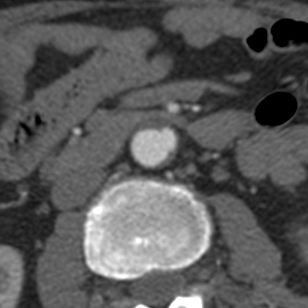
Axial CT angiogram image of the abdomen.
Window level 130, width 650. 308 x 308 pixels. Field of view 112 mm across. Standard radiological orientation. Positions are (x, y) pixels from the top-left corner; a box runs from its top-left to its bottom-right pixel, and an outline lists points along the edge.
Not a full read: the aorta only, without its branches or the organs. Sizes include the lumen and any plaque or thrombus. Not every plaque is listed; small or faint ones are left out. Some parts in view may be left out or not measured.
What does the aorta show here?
Abdominal aorta outline (149, 126) (164, 126) (176, 138) (176, 152) (164, 164) (145, 165) (134, 156) (134, 138): no aneurysm, dissection or stenosis, measuring 17 by 15 mm.